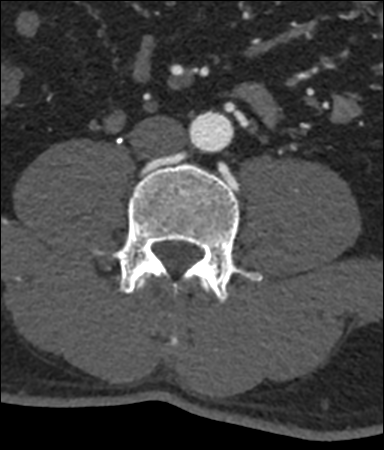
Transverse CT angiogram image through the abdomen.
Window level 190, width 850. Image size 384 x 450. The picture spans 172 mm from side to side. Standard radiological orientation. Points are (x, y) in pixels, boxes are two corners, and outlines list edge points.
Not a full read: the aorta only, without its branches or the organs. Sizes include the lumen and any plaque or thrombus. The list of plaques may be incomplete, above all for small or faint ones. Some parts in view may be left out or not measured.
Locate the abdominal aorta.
(191, 114)-(231, 150).
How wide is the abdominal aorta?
Diameter about 18 mm.
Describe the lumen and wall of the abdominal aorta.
Patent lumen: about 430 HU.
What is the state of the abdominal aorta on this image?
No aneurysm, dissection or stenosis.